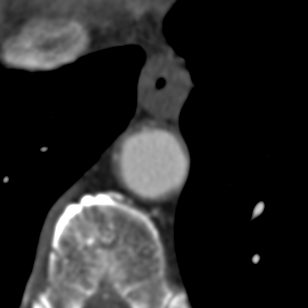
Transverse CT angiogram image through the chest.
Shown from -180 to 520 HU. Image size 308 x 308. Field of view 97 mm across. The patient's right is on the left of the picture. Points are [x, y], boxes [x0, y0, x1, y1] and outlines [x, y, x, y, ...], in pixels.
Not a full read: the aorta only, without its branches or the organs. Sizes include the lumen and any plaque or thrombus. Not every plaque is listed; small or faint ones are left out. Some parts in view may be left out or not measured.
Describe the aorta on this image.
Descending thoracic aorta outline [141, 122, 168, 126, 184, 144, 186, 170, 178, 190, 168, 198, 141, 196, 130, 191, 112, 167, 117, 139, 130, 126]: no aneurysm, dissection or stenosis, about 24 mm across. Patent lumen: [153, 163], about 280 HU. Non-calcified plaque or thrombus: [118, 150], on the right anterior side, near 60 HU.